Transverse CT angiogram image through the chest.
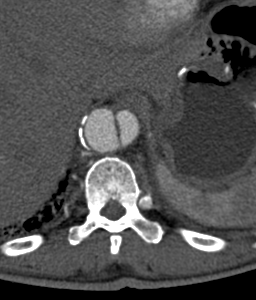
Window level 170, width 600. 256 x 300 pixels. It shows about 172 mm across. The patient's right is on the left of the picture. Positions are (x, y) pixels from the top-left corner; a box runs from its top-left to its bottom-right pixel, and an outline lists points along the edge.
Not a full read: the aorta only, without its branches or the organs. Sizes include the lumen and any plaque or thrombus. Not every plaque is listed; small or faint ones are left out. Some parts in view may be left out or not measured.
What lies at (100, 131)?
False lumen of the descending thoracic aorta.
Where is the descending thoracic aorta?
(78, 109)-(137, 153).
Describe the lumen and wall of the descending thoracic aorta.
True lumen: outline (120, 111) (127, 111) (132, 114) (137, 123) (136, 135) (124, 145) (121, 141) (121, 129) (117, 119) (117, 114), along the left wall, near 250 HU. False lumen: outline (97, 109) (106, 109) (111, 112) (118, 143) (115, 149) (101, 152) (94, 149) (87, 140) (85, 135) (86, 120) (88, 116), on the right side, near 250 HU. Non-calcified plaque or thrombus: outline (113, 113) (116, 114) (120, 129) (119, 137) (122, 145) (120, 147) (116, 135), on the left side. Wall calcification: (80, 132), on the right side; (85, 118), on the right anterior side.
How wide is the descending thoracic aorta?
Measuring 41 by 30 mm.
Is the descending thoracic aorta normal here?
Dissection, with two lumens.